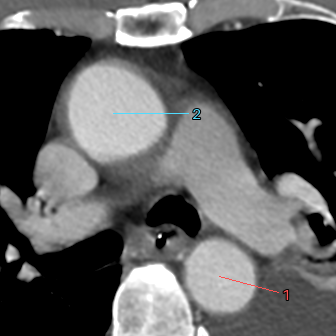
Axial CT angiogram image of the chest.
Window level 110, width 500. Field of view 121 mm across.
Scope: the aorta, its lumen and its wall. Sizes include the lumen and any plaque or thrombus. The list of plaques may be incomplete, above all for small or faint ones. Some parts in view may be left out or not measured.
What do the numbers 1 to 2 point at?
1. Patent lumen of the descending thoracic aorta.
2. Patent lumen of the ascending aorta.
Borderline calibre of the ascending aorta.